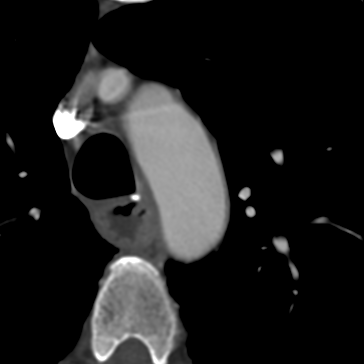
CT angiogram of the upper chest, axial slice.
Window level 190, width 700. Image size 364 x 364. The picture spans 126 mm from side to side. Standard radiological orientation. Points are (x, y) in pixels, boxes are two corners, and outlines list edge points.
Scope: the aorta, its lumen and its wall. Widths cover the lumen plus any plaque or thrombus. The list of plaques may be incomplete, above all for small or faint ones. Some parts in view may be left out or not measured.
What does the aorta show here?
Aortic arch: (127, 89)-(224, 258)
- finding: no aneurysm, dissection or stenosis
- size: seen along its length, about 25 mm in width